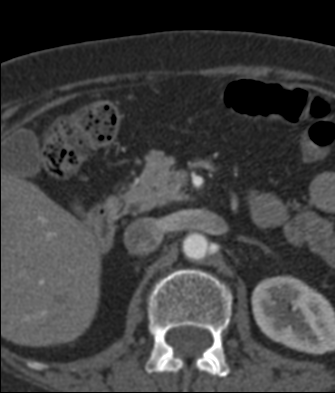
Axial CT angiography image of the abdomen.
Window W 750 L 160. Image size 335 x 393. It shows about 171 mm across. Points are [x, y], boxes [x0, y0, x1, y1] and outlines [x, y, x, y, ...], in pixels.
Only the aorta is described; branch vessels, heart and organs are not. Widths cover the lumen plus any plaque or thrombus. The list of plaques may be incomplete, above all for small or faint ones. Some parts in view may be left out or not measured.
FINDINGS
Abdominal aorta outline [193, 233, 200, 234, 210, 245, 210, 250, 201, 258, 189, 257, 183, 250, 185, 238]: no aneurysm, dissection or stenosis, about 14 mm across. Contrast-filled lumen: near 330 HU.
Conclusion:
No aneurysm, dissection or stenosis here.